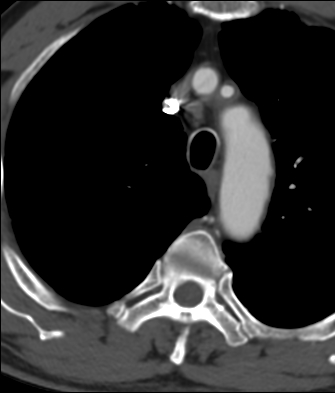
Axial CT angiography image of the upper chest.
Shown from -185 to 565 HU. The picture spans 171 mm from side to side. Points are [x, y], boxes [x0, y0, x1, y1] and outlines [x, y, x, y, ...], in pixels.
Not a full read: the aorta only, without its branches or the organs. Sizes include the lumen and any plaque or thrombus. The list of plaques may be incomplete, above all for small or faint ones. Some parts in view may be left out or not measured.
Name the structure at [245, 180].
Patent lumen of the aortic arch.
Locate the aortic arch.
[220, 105, 275, 236].
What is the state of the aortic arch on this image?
Not aneurysmal, dissected or narrowed.
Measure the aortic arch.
Seen along its length, about 27 mm in width.
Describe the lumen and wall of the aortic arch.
Patent lumen: near 330 HU. Non-calcified wall material: [272, 185], near 40 HU.